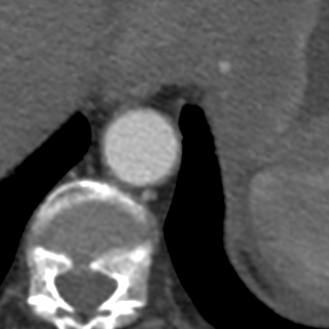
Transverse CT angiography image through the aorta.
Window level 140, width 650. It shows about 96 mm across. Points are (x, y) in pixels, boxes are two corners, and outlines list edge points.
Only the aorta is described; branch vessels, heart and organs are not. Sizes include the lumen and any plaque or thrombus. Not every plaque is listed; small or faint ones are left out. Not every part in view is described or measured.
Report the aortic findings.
Aorta: outline (129, 113) (155, 113) (169, 125) (176, 139) (176, 155) (167, 171) (146, 183) (125, 181) (110, 166) (106, 155) (108, 129)
- finding: single lumen, without aneurysm or stenosis
- size: diameter about 21 mm